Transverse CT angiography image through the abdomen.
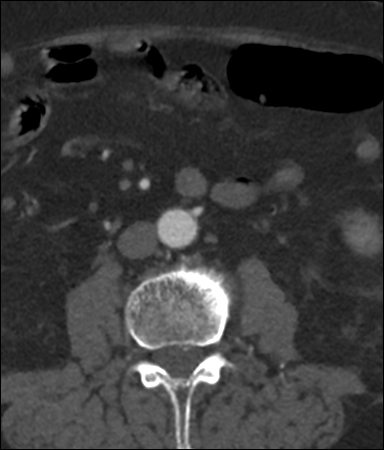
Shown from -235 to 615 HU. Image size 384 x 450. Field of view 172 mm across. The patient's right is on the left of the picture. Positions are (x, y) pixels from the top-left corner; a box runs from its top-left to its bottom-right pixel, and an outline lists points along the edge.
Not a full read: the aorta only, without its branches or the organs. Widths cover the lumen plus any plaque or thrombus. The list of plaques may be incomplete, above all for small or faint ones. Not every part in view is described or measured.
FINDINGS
Abdominal aorta (158, 210)-(195, 245): no aneurysm, dissection or stenosis, about 16 mm across.
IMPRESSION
No aneurysm, dissection or stenosis here.